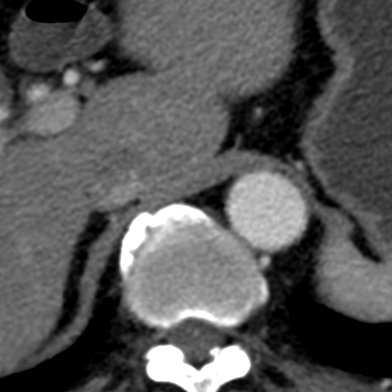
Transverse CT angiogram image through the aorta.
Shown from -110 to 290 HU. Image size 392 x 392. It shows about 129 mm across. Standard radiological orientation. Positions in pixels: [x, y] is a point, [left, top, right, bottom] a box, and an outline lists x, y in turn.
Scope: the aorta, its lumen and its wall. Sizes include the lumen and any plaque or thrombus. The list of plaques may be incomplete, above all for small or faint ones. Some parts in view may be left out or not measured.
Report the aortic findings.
[{"segment": "aorta", "location": "outline [253, 173, 269, 173, 285, 179, 303, 201, 303, 226, 280, 246, 255, 246, 230, 219, 230, 194, 243, 177]", "finding": "single lumen, without aneurysm or stenosis", "size": "about 25 mm across"}]